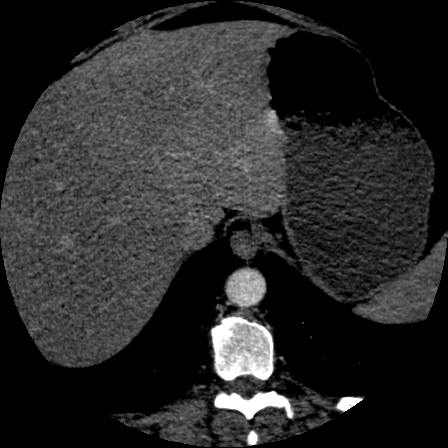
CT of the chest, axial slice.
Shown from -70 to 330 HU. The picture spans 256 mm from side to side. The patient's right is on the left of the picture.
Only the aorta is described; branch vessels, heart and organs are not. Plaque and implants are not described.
In view: descending thoracic aorta.
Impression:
Arterial phase. Attenuation in the aorta is near 200 HU. Normal aorta.